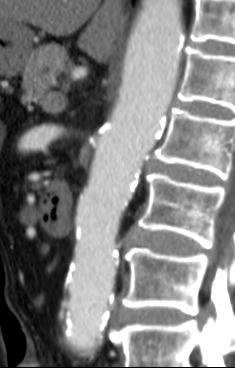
CT angiogram of the abdomen, sagittal view.
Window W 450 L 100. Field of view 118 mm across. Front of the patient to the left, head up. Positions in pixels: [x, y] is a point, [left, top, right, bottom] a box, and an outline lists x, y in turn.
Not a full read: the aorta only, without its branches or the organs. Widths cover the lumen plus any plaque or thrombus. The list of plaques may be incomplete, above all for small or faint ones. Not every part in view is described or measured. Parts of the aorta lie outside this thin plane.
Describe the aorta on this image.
Aorta from the descending thoracic part to the abdominal part outline [145, 0, 176, 0, 184, 43, 162, 135, 120, 212, 114, 299, 102, 344, 85, 357, 65, 338, 62, 309, 76, 255, 77, 207, 95, 159, 88, 142, 112, 118, 128, 42]: wider than usual in the abdominal part, up to about 27 mm wide on this picture. Non-calcified wall material: [67, 296]. Calcified plaque: [69, 322]; [72, 267]; [102, 129]; [106, 316]; [134, 184]; [180, 46].